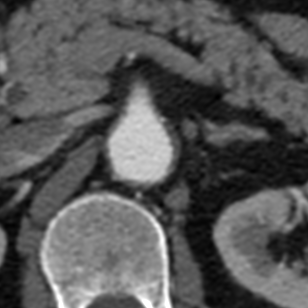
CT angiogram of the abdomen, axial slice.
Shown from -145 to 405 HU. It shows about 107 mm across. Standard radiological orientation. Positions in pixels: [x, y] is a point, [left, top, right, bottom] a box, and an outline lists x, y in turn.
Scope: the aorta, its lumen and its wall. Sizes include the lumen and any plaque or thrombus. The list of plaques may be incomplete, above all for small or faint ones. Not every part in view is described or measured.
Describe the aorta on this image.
Abdominal aorta: outline [140, 110, 153, 110, 164, 119, 166, 133, 174, 147, 170, 168, 149, 184, 135, 184, 123, 178, 109, 160, 109, 139, 119, 118]
- finding: single lumen, without aneurysm or stenosis
- size: about 24 mm across
- patent lumen: about 280 HU